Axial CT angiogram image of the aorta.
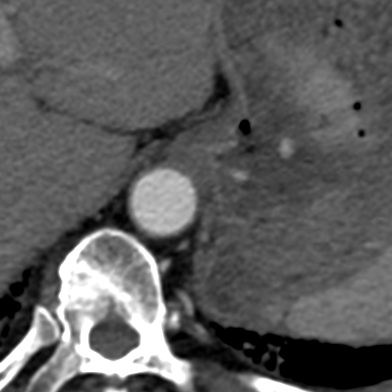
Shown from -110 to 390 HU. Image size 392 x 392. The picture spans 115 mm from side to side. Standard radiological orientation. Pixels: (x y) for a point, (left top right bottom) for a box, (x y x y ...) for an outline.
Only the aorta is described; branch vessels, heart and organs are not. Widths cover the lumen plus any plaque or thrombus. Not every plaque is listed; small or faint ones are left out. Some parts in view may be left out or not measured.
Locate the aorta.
(133 171 192 232).
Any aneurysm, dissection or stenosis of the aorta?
Single lumen, without aneurysm or stenosis.
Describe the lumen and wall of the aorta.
Patent lumen: near 240 HU.
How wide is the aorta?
Measuring 18 by 18 mm.